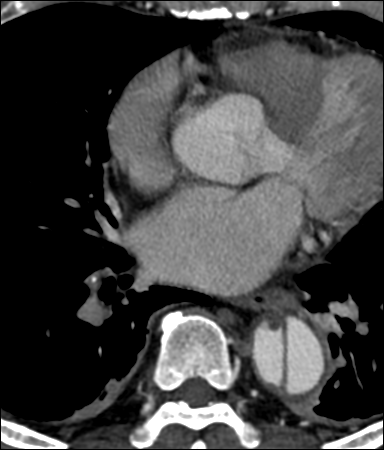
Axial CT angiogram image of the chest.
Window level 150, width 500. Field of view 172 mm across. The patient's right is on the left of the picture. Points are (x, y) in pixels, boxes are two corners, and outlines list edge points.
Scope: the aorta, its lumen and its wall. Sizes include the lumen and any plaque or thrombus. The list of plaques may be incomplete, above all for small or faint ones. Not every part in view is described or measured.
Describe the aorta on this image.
Proximal ascending aorta outline (225, 96) (249, 96) (255, 99) (260, 104) (266, 128) (263, 164) (258, 170) (243, 176) (237, 182) (212, 179) (195, 173) (179, 158) (174, 149) (176, 130) (185, 120) (198, 111) (209, 108): borderline in width, below aneurysm size; no dissection or stenosis, short axis about 37 mm (oblique cut).
Descending aorta outline (290, 318) (302, 321) (309, 328) (317, 339) (323, 359) (323, 369) (317, 381) (303, 392) (290, 392) (280, 384) (267, 381) (260, 374) (254, 358) (255, 332) (261, 326) (278, 330): dissection, 34 x 30 mm. True lumen: outline (261, 326) (266, 326) (271, 335) (281, 330) (282, 371) (279, 384) (267, 381) (260, 374) (255, 362) (254, 351) (258, 350) (254, 347) (255, 332), along the right wall. False lumen: (299, 364), on the left side, near 260 HU.
The ascending aorta is spared here and on the rest of the scan: Stanford type B.